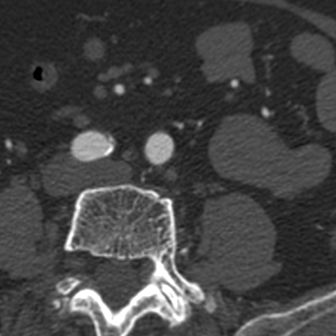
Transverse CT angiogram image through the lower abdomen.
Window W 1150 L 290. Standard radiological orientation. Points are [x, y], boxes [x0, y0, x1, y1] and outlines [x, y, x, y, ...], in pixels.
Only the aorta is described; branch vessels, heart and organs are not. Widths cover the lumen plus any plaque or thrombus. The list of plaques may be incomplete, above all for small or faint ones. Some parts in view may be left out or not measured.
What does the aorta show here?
[{"segment": "left iliac artery", "location": "[146, 134, 172, 163]", "finding": "single lumen, without aneurysm or stenosis"}]